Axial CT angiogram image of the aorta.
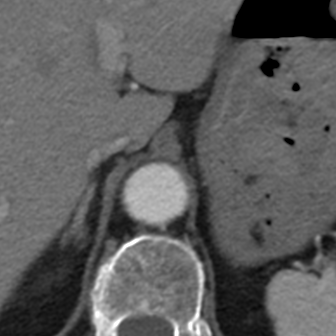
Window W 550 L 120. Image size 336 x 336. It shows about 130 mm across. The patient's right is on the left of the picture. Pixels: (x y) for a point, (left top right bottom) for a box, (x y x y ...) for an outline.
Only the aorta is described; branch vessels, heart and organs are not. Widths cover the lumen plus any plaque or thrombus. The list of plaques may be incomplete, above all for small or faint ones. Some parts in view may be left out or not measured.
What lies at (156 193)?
Patent lumen of the aorta.
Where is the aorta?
(124 164 187 222).
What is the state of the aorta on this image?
Single lumen, without aneurysm or stenosis.
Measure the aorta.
25 x 23 mm.
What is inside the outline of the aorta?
Patent lumen: about 230 HU.